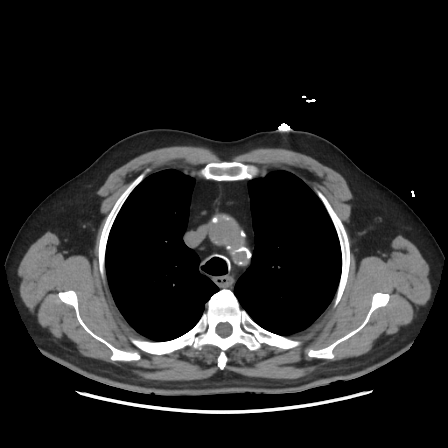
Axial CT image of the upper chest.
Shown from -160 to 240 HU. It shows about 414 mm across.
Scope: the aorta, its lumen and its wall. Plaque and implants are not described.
Aortic parts shown: aortic arch.
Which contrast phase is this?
This is an unenhanced scan. Attenuation in the aorta is near 50 HU.
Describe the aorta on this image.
No aortic aneurysm.